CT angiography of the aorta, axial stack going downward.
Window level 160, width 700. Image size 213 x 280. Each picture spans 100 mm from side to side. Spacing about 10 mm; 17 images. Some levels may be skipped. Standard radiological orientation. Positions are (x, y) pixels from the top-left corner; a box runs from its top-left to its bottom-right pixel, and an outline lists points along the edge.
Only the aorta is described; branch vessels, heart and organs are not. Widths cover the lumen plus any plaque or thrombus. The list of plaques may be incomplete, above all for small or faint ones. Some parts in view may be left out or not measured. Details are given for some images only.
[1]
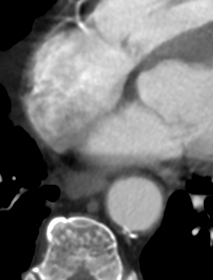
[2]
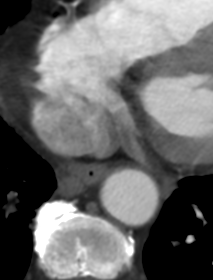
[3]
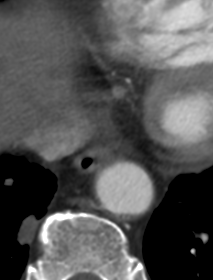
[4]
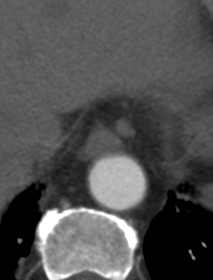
Image 4. Aorta (91, 157)-(143, 207): not aneurysmal, dissected or narrowed, 25 x 24 mm.
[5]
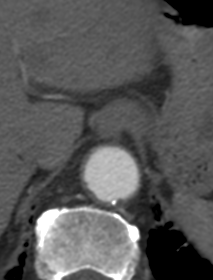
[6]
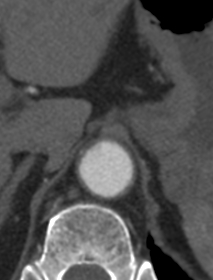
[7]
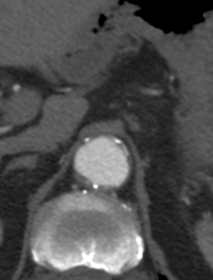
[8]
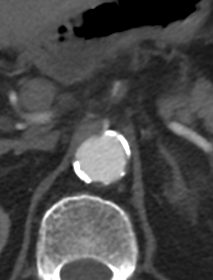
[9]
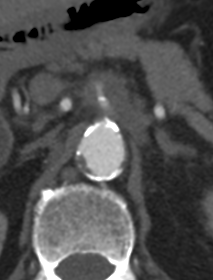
Image 9. Abdominal aorta (75, 123)-(124, 180): mild dilatation, 28 x 24 mm. Contrast-filled lumen: (102, 151). Non-calcified plaque or thrombus: (82, 163), on the right posterior side. Wall calcification: (78, 152), along the right wall; (98, 178), on the posterior side; (114, 126), on the anterior side.
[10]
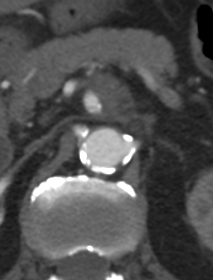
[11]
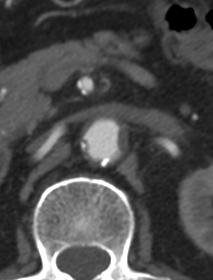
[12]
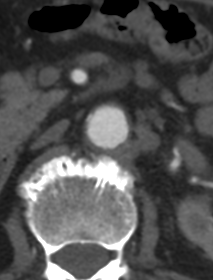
Image 12. Abdominal aorta (82, 107)-(127, 152): no aneurysm, dissection or stenosis, measuring 22 by 20 mm. Contrast-filled lumen: (109, 128). Non-calcified plaque or thrombus: (87, 139), along the right posterior wall.
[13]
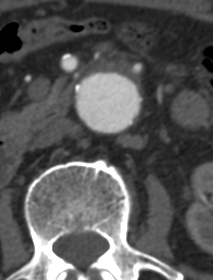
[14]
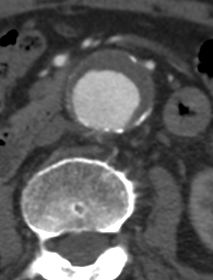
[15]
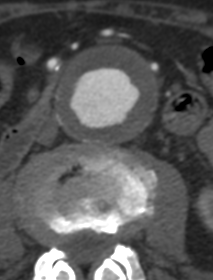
Image 13. Abdominal aorta (76, 59)-(145, 132): aneurysm, about 34 mm across. Contrast-filled lumen: (108, 104). Non-calcified plaque or thrombus: (109, 65), along the anterior wall.
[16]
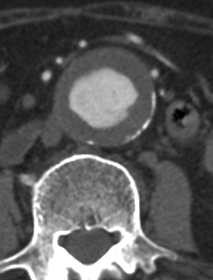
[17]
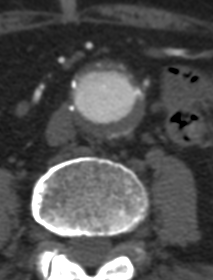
Image 17. Abdominal aorta (69, 62)-(148, 139): aneurysmal dilatation, 37 x 36 mm. Contrast-filled lumen: (106, 102). Non-calcified plaque or thrombus: (104, 67), along the anterior wall; (114, 127), along the posterior wall.
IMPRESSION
Aneurysm of the abdominal aorta, seen from images 13 to 17, widest on image 15 (short axis about 46 mm). Mild dilatation of the aorta, seen from images 5 to 8. Calcified plaque and non-calcified plaque or thrombus.